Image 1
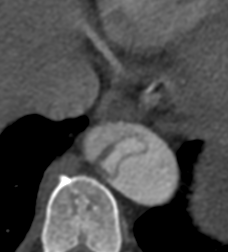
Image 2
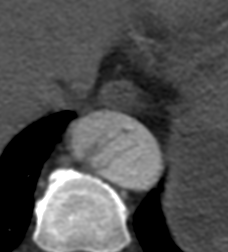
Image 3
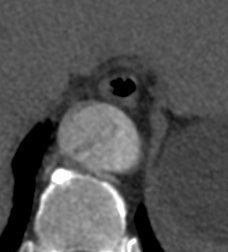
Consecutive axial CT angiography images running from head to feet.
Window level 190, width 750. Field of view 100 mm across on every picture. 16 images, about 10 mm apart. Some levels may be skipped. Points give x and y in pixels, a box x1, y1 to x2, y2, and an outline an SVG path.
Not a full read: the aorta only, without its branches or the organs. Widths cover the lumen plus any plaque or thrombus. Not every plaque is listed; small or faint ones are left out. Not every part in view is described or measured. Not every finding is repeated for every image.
Image 3. Descending aorta outline M94 104L115 107L131 121L138 139V156L135 163L127 169H90L61 150V126L64 118Z: dissection, short axis about 28 mm (oblique cut). True lumen: (x=101, y=136). False lumen: (x=122, y=151), nearly circumferential, about 270 HU.
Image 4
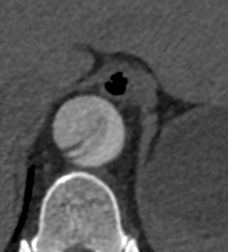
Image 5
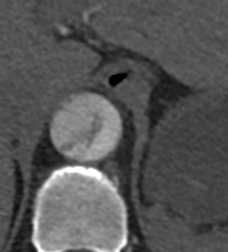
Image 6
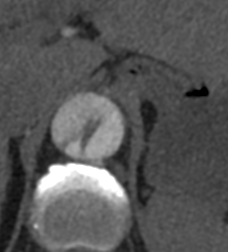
Image 5. Descending aorta outline M81 95H97L106 99L117 110L120 118V135L114 147L106 155L86 161L66 155L52 139V124L57 111L72 96Z: dissection, with two lumens, diameter about 30 mm. True lumen: (x=76, y=149), on the right posterior side. False lumen: (x=73, y=122), about 250 HU.
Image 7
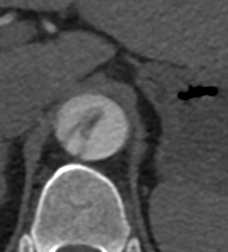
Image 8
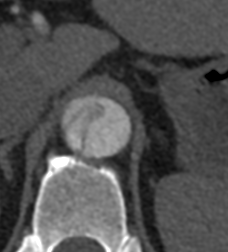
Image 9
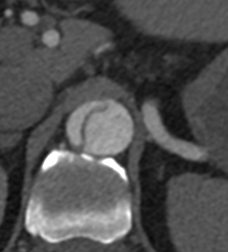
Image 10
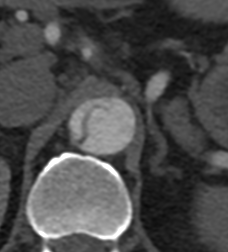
Image 7. Aorta outline M83 95H100L109 99L122 111L126 119L125 139L111 155L84 159L69 152L58 138V112L66 102Z: dissection, 31 x 28 mm. True lumen: (x=73, y=144), on the right posterior side. False lumen: (x=108, y=134), near 270 HU.
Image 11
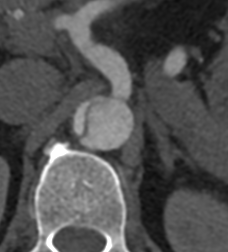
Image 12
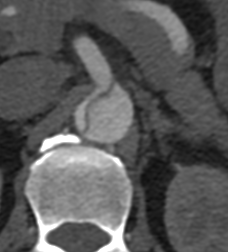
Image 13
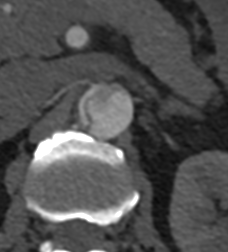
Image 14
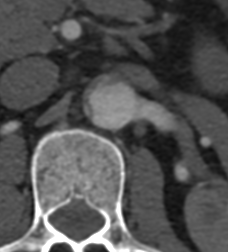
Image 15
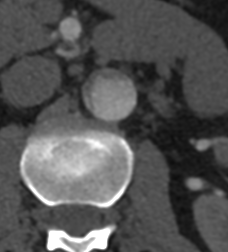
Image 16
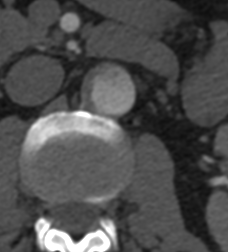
Image 14. Abdominal aorta outline M104 75L125 78L132 85L137 98V104L128 121L120 127L95 124L84 112L83 95L86 87L94 79Z: dissected segment, measuring 24 by 23 mm. True lumen: (x=113, y=106). Non-calcified plaque or thrombus: (x=109, y=80), on the right anterior side.
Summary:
Dissection of the descending aorta and abdominal aorta, seen from images 1 to 14, widest on image 6 (short axis about 29 mm). Non-calcified plaque or thrombus.